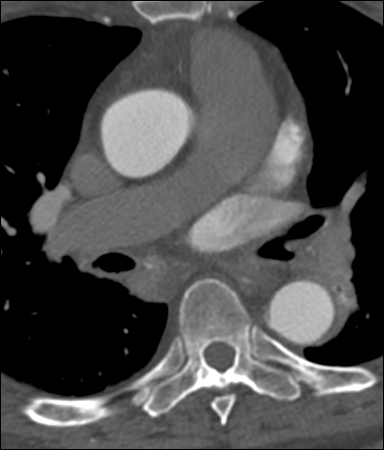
Transverse CT angiogram image through the chest.
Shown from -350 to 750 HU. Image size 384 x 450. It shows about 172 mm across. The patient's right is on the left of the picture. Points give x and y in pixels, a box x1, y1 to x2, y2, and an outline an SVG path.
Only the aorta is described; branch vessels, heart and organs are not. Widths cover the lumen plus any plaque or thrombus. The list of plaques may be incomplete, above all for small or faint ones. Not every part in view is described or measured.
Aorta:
Ascending aorta outline M142 92H166L178 98L188 114V128L176 152L161 167L145 174H124L108 159L102 137V125L105 114L114 104Z: borderline in width, below aneurysm size; no dissection or stenosis, short axis about 35 mm (oblique cut). Patent lumen: about 430 HU.
Descending thoracic aorta outline M304 281L328 284L338 294L341 317L327 335L311 341H296L272 325V303L285 287Z: not aneurysmal, dissected or narrowed, about 30 mm across. Non-calcified plaque or thrombus: outline M317 281L328 284L338 294L341 302L339 322L327 335H324V332L332 321L333 306L330 297Z, along the left wall, near 100 HU.
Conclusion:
Borderline calibre of the ascending aorta. Atherosclerosis, with non-calcified plaque or thrombus.